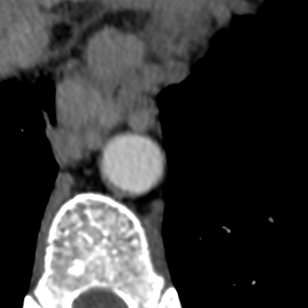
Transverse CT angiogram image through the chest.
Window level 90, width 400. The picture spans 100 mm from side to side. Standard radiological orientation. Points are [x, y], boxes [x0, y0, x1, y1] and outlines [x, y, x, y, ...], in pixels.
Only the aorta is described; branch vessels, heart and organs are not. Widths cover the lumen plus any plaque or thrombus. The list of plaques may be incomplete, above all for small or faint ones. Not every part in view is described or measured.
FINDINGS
Descending aorta [102, 137, 159, 192]: not aneurysmal, dissected or narrowed, 19 x 18 mm. Patent lumen: about 180 HU.
Summary:
No aneurysm, dissection or stenosis here.